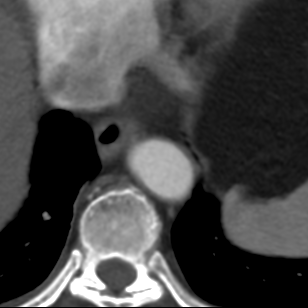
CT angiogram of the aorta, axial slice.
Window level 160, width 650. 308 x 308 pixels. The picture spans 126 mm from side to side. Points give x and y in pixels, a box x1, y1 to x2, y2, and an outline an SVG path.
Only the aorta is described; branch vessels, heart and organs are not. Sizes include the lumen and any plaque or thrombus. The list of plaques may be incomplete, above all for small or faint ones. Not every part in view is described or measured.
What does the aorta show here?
Aorta: x1=131 y1=141 x2=191 y2=197
- finding: no aneurysm, dissection or stenosis
- size: about 19 mm wide, cut at a slant